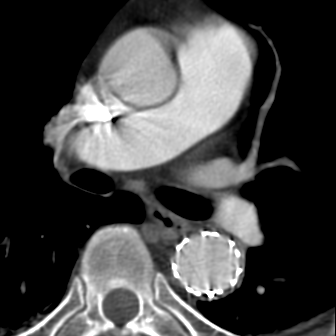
Transverse CT angiogram image through the chest.
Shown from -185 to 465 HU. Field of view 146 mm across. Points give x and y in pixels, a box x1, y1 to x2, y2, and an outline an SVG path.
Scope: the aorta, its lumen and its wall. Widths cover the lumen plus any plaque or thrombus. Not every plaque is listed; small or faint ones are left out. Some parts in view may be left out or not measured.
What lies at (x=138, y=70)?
Lumen of the ascending aorta.
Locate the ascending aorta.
Outline M136 29H148L161 42L170 63L181 70V82L175 89L150 111L142 113H136L111 101L106 94L103 74V60L109 49L120 38Z.
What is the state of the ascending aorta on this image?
Not aneurysmal, dissected or narrowed.
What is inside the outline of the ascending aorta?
Lumen: about 270 HU.
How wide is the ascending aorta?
Diameter about 34 mm.
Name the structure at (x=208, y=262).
Lumen of the descending aorta.
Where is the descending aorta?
Outline M200 236L225 237L235 252L238 258V275L227 286H208L204 290H197L191 284L179 280V270L172 263V258L191 239Z.
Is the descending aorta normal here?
Single lumen, without aneurysm or stenosis.
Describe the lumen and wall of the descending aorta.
Lumen: near 270 HU. A ring of very dense spots lines the wall, from a stent or heavy calcification.
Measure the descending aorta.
28 x 24 mm.